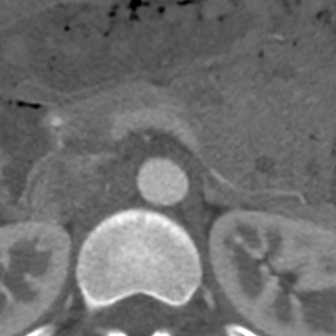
Axial CT angiography image of the abdomen.
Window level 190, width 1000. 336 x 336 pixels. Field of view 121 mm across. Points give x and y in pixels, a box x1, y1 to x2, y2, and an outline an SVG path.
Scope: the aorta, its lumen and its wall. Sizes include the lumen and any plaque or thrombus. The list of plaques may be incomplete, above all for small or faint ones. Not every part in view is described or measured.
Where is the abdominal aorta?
x1=138 y1=159 x2=187 y2=203.
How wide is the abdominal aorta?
Measuring 18 by 16 mm.
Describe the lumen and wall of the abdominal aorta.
Patent lumen: about 360 HU.
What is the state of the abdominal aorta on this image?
Normal.